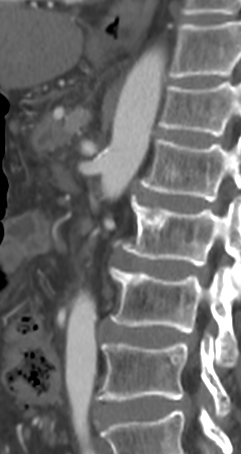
Sagittal CT angiogram reformat of the abdominal aorta.
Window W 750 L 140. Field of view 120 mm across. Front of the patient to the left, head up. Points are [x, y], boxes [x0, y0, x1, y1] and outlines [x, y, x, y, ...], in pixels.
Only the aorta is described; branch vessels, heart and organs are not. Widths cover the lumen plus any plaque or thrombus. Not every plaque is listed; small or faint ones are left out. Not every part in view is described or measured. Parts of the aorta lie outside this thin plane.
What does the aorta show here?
Aorta from the diaphragm to the abdominal part: outline [147, 54, 158, 55, 160, 74, 158, 98, 146, 148, 135, 171, 119, 193, 116, 196, 108, 196, 105, 193, 101, 171, 104, 150, 113, 141, 117, 107, 128, 77]
- finding: no aneurysm, dissection or stenosis
- size: greatest width here about 18 mm
Abdominal aorta: [66, 297, 95, 406]
- finding: no aneurysm, dissection or stenosis
- size: greatest width here about 14 mm